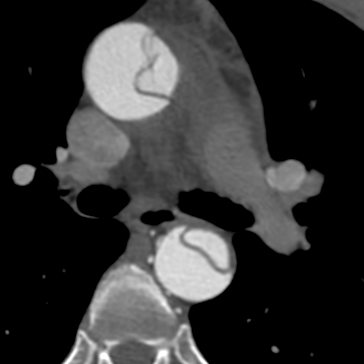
Transverse CT angiogram image through the chest.
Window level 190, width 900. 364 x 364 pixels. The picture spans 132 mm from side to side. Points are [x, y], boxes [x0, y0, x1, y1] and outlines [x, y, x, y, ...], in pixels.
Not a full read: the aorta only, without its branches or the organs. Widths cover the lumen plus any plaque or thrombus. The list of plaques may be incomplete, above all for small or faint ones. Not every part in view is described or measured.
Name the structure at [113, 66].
False lumen of the ascending aorta.
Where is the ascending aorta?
[86, 24, 201, 139].
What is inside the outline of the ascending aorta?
True lumen: outline [150, 36, 159, 39, 177, 63, 177, 78, 168, 95, 145, 91, 134, 83, 134, 77, 145, 69, 140, 63, 145, 58], on the left anterior side. False lumen: [113, 66], along the right wall, near 440 HU. Non-calcified plaque or thrombus: outline [154, 30, 169, 31, 183, 39, 196, 54, 201, 67, 201, 102, 194, 118, 180, 132, 164, 139, 140, 137, 121, 124, 123, 120, 140, 120, 159, 112, 169, 102, 167, 97, 176, 84, 178, 63, 169, 48, 152, 34], on the left posterior side, about 40 HU.
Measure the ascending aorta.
Measuring 46 by 39 mm.
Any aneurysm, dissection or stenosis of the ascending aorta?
Dissected, with a true and a false lumen.
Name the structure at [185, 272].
False lumen of the descending thoracic aorta.
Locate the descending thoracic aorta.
[154, 227, 229, 299].
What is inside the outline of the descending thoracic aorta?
True lumen: outline [194, 228, 208, 230, 223, 241, 227, 248, 225, 268, 219, 268, 201, 248, 184, 240, 184, 233], on the left anterior side. False lumen: outline [173, 229, 177, 231, 179, 240, 204, 256, 215, 271, 229, 275, 229, 282, 217, 294, 204, 299, 186, 299, 169, 293, 160, 281, 154, 269, 158, 242], along the right posterior wall, near 490 HU.
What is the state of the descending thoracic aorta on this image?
Dissected, with a true and a false lumen.
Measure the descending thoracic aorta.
About 28 mm across.
The ascending aorta is involved: Stanford type A.